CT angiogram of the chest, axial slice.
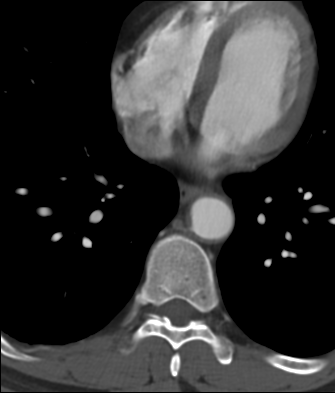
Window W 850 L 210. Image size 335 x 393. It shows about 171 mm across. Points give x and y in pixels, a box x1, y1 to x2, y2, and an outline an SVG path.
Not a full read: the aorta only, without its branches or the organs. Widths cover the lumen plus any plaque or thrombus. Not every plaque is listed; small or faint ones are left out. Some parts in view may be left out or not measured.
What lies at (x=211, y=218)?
Contrast-filled lumen of the descending thoracic aorta.
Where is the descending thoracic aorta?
x1=185 y1=197 x2=232 y2=239.
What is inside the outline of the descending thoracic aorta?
Contrast-filled lumen: near 370 HU. Non-calcified wall material: outline M189 205L192 206L190 229L194 232V236L187 230L185 223Z, along the right wall, about 50 HU.
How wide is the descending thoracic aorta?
Diameter about 23 mm.
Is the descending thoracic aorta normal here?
Single lumen, without aneurysm or stenosis.